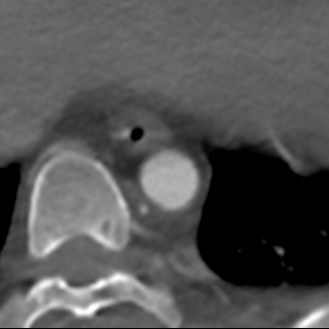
CT angiography of the aorta, axial slice.
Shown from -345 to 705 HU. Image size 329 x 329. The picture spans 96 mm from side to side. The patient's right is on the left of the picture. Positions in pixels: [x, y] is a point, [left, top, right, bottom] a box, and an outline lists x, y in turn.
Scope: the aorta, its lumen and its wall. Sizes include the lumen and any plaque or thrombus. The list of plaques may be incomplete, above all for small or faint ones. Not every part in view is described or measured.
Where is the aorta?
Outline [160, 155, 186, 159, 196, 172, 196, 187, 184, 204, 165, 206, 144, 190, 144, 169].
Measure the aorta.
Measuring 16 by 15 mm.
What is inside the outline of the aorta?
Lumen: near 370 HU.
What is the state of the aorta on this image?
Unremarkable.